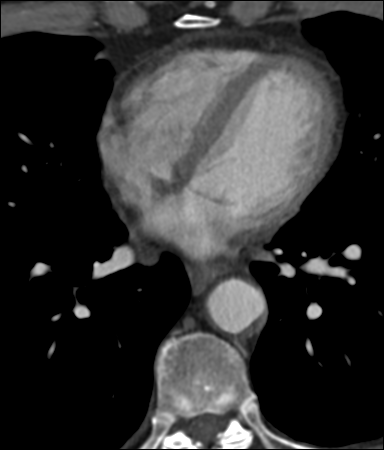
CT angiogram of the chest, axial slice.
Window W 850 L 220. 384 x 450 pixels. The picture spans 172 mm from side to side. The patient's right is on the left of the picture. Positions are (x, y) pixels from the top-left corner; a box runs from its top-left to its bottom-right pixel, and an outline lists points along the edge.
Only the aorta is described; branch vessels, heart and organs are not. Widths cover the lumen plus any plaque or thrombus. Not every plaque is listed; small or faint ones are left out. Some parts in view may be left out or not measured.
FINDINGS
Descending aorta (206, 278)-(266, 338): single lumen, without aneurysm or stenosis, diameter about 27 mm. Patent lumen: outline (231, 279) (249, 285) (252, 295) (256, 298) (257, 294) (260, 294) (263, 299) (261, 312) (237, 332) (224, 329) (213, 317) (209, 305) (210, 297) (218, 286), about 350 HU. Non-calcified plaque or thrombus: outline (206, 311) (210, 312) (224, 330) (231, 333) (240, 332) (259, 314) (264, 314) (264, 319) (253, 333) (242, 338) (230, 338) (219, 333) (210, 324), on the posterior side, about 50 HU.
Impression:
No aneurysm, dissection or stenosis here. Atherosclerosis, with non-calcified plaque or thrombus.